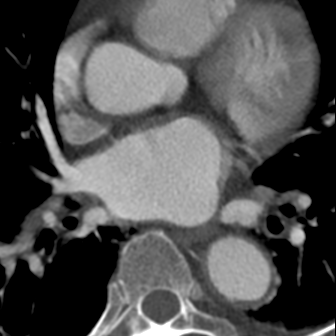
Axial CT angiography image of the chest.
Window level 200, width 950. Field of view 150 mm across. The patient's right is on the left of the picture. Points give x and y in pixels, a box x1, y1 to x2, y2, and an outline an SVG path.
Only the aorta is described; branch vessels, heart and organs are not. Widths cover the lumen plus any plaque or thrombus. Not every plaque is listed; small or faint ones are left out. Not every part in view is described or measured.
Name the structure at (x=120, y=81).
Patent lumen of the proximal ascending aorta.
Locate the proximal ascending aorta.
x1=84 y1=42 x2=185 y2=113.
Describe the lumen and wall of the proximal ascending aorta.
Patent lumen: near 350 HU.
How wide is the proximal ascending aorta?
Short axis about 30 mm (oblique cut).
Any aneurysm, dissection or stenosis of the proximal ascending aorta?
No dissection or stenosis seen; the true width is hard to judge on this cut.
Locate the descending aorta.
x1=204 y1=236 x2=273 y2=305.
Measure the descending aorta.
About 30 mm wide, cut at a slant.
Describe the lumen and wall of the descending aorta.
Patent lumen: about 340 HU. Non-calcified wall material: (x=211, y=287), on the right posterior side; (x=270, y=291), on the left posterior side.
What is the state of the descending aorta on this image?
No aneurysm, dissection or stenosis.